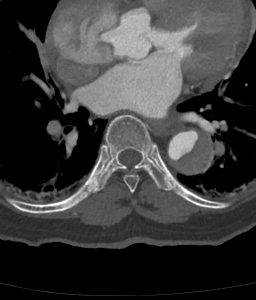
Transverse CT angiogram image through the chest.
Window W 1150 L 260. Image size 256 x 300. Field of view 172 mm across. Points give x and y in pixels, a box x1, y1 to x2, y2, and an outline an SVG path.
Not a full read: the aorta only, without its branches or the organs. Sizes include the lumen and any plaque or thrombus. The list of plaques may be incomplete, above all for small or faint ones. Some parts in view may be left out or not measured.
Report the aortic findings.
[{"segment": "descending aorta", "location": "x1=168 y1=130 x2=212 y2=172", "finding": "dissection", "size": "diameter about 29 mm", "true lumen": "(x=188, y=141), on the right anterior side", "false lumen": "outline M198 132L210 136L212 147L209 149V155L199 169L192 172L182 171L178 169L172 161H176L192 150L198 139Z, along the left posterior wall, about 110 HU"}]